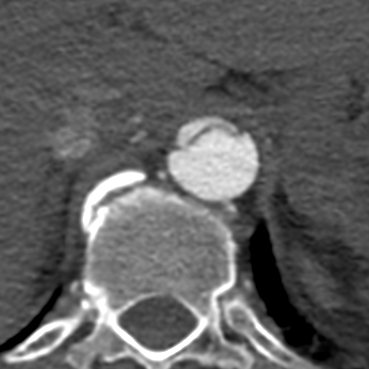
Transverse CT angiography image through the aorta.
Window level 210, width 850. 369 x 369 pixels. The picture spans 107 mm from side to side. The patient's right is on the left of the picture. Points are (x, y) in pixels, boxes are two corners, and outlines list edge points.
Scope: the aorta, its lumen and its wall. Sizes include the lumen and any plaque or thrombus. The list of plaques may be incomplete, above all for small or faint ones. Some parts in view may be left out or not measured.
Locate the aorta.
(169, 117)-(257, 199).
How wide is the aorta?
Diameter about 25 mm.
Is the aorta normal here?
Dissection.
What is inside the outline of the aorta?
True lumen: outline (204, 117) (217, 117) (235, 131) (229, 135) (219, 132) (217, 126) (206, 126) (188, 141) (189, 149) (180, 151) (178, 131), along the anterior wall. False lumen: (218, 168), about 490 HU.